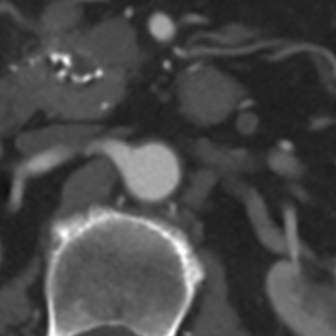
CT angiogram of the abdomen, axial slice.
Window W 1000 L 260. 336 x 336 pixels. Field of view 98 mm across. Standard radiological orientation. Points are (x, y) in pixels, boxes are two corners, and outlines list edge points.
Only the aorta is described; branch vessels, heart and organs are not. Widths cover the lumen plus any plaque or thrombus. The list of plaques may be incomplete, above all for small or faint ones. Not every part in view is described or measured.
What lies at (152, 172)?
Contrast-filled lumen of the abdominal aorta.
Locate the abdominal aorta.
Outline (148, 144) (164, 147) (176, 163) (176, 182) (160, 198) (138, 196) (129, 184) (129, 158) (136, 149).
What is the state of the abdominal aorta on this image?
Single lumen, without aneurysm or stenosis.
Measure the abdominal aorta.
16 x 15 mm.
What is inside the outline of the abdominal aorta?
Contrast-filled lumen: about 410 HU.